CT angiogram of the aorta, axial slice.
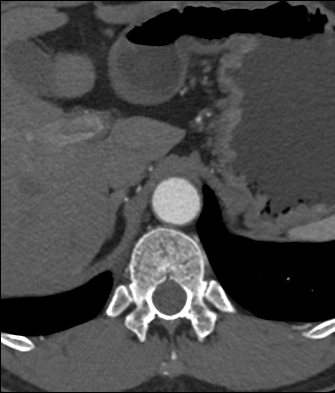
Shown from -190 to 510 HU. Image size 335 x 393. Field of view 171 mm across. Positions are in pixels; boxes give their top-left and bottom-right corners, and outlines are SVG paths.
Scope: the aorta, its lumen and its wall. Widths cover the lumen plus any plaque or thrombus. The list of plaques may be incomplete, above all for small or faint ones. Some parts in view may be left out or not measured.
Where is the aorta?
x1=153 y1=179 x2=198 y2=222.
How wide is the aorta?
Diameter about 23 mm.
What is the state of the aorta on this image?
Single lumen, without aneurysm or stenosis.
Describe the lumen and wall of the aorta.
Contrast-filled lumen: about 330 HU.